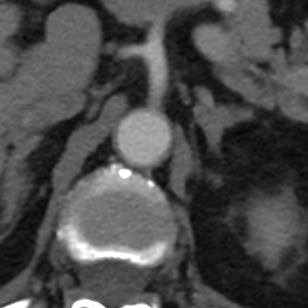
Transverse CT angiography image through the aorta.
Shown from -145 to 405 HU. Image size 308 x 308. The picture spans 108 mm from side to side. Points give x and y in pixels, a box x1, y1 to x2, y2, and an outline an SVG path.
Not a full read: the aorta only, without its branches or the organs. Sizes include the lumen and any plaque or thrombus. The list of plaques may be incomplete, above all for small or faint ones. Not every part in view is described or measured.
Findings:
Aorta x1=114 y1=114 x2=174 y2=172: not aneurysmal, dissected or narrowed, measuring 22 by 20 mm. Contrast-filled lumen: outline M135 114L159 118L169 134L165 149L150 163L132 161L118 139V134L123 132L122 123Z. Non-calcified plaque or thrombus: outline M170 139L174 141V153L159 168L135 172L124 163L128 158L132 162L150 164L166 149Z, on the left posterior side, near 60 HU.
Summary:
No aneurysm, dissection or stenosis here. Atherosclerosis, with non-calcified plaque or thrombus.